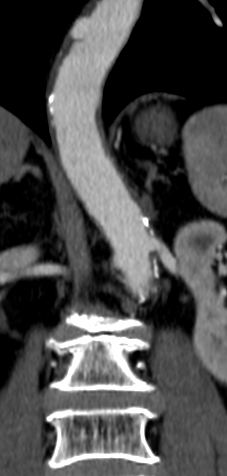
CT angiogram of the abdomen, coronal view.
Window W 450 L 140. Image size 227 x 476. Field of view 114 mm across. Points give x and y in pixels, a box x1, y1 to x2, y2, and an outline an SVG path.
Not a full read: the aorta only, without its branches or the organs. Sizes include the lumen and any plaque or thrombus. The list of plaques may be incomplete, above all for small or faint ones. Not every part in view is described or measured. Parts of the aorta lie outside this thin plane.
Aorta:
Aorta from the descending thoracic part to the abdominal part outline M98 0H138L128 32L100 81L93 120L102 152L138 211L149 218L144 230L152 236L148 257L156 261L157 277H149L143 287L132 288L127 273L117 267L109 236L71 182L49 110L50 79L59 52L71 27Z: no aneurysm, dissection or stenosis, greatest width here about 25 mm. Non-calcified plaque or thrombus: outline M70 36L80 39L81 42L75 43L73 50L63 60L58 69L54 90L50 92L53 66L58 60L60 50L65 47Z; outline M98 0H102L101 3H98L97 8L86 18V12L90 11L91 5Z. Wall calcification: (x=51, y=98); (x=145, y=221).
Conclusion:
In the parts described, no aneurysm, dissection or stenosis here. Calcified and non-calcified wall material.